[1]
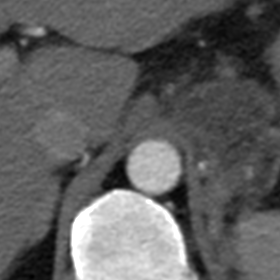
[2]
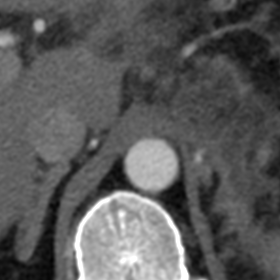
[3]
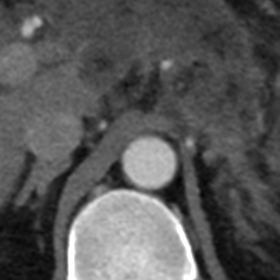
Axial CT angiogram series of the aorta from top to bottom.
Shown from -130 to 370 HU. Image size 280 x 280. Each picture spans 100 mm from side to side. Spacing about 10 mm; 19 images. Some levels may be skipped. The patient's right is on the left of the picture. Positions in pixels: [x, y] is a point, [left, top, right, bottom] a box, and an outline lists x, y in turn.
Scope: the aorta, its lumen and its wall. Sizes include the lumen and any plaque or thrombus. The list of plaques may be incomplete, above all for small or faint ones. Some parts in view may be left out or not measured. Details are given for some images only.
Image 1. Aorta [128, 140, 179, 192]: unremarkable, diameter about 19 mm.
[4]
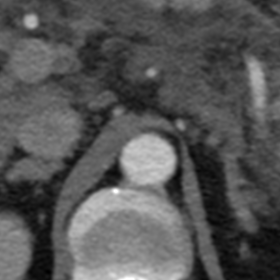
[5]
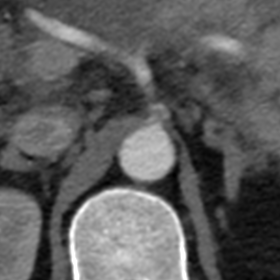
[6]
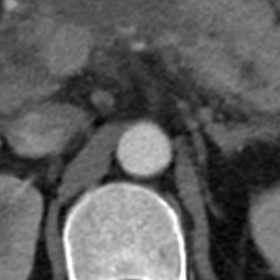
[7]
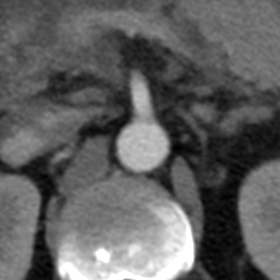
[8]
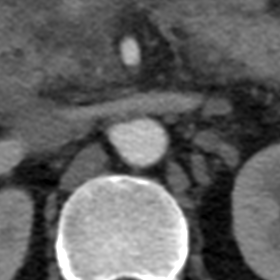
Image 7. Aorta [118, 116, 166, 169]: unremarkable, diameter about 18 mm.
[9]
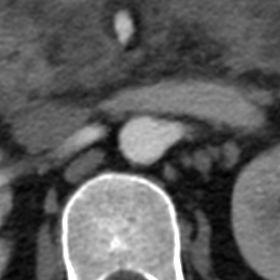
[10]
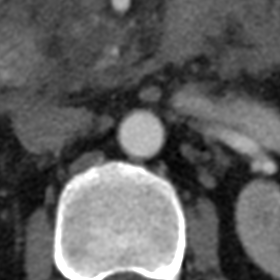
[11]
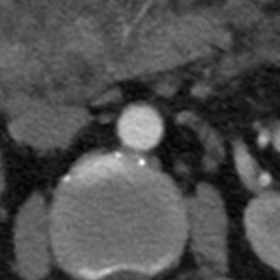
Image 11. Abdominal aorta [118, 108, 161, 148]: unremarkable, diameter about 15 mm.
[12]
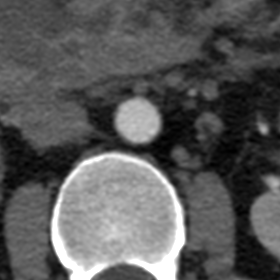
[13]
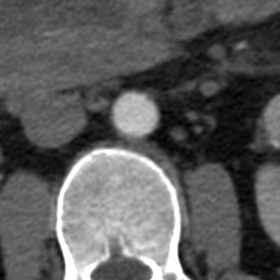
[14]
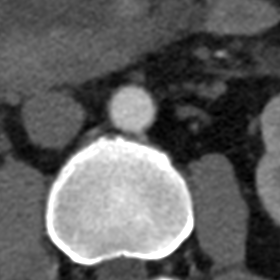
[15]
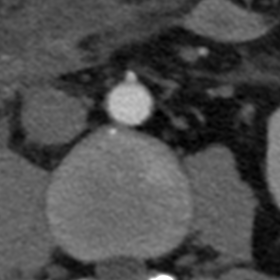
Image 12. Abdominal aorta [117, 101, 159, 141]: unremarkable, 16 x 14 mm.
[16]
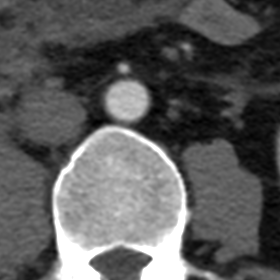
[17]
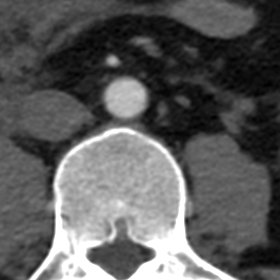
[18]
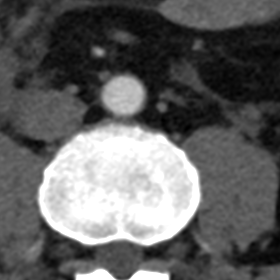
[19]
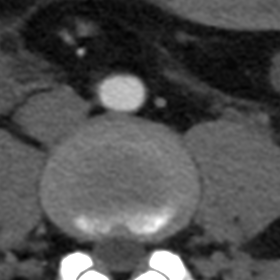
Image 16. Abdominal aorta [107, 82, 147, 118]: normal, measuring 15 by 13 mm.
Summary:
Normal aorta on these images.